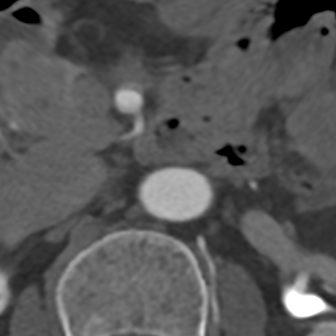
Axial CT angiography image of the abdomen.
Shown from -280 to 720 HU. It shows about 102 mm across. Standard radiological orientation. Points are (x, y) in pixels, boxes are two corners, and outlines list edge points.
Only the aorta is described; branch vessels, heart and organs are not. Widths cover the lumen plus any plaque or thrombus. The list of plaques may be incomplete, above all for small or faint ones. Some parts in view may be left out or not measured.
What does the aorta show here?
Abdominal aorta outline (170, 167) (192, 169) (206, 181) (209, 203) (201, 213) (186, 219) (168, 219) (155, 215) (143, 203) (141, 185) (145, 179): not aneurysmal, dissected or narrowed, about 16 mm wide, cut at a slant.